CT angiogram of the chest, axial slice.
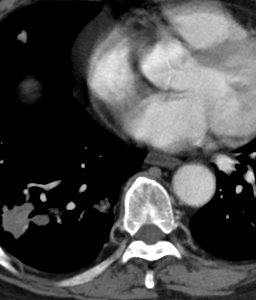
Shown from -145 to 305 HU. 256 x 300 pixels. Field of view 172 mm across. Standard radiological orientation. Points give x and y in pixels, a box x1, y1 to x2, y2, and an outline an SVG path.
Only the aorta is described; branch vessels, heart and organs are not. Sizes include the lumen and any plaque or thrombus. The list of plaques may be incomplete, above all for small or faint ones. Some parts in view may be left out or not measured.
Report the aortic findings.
Descending aorta x1=175 y1=163 x2=213 y2=204: not aneurysmal, dissected or narrowed, diameter about 27 mm.